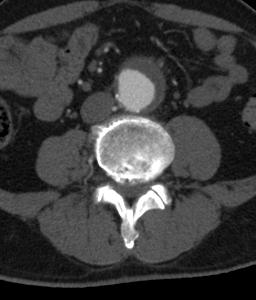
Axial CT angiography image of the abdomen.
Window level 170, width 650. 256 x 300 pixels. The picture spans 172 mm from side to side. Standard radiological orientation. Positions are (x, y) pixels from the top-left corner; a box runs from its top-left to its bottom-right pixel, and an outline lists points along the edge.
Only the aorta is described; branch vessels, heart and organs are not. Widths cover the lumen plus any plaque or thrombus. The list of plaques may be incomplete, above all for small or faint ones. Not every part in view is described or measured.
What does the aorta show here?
Abdominal aorta (115, 57)-(164, 113): aneurysmal dilatation, 38 x 34 mm. Patent lumen: outline (127, 69) (136, 70) (153, 84) (152, 99) (138, 112) (126, 109) (122, 102) (118, 100) (119, 76) (123, 70), on the right posterior side, near 270 HU. Non-calcified plaque or thrombus: outline (136, 57) (144, 57) (152, 60) (160, 68) (163, 76) (164, 94) (162, 100) (153, 110) (145, 113) (139, 112) (153, 99) (154, 84) (136, 69) (127, 68) (123, 69) (119, 74) (118, 73) (124, 63), along the left anterior wall, near 30 HU.